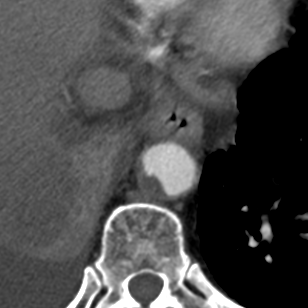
CT angiography of the aorta, axial slice.
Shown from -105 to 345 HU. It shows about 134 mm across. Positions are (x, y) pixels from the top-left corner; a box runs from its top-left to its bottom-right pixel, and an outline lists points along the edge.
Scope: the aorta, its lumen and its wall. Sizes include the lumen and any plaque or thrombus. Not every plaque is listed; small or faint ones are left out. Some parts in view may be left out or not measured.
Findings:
Aorta (138, 139)-(197, 198): single lumen, without aneurysm or stenosis, measuring 26 by 26 mm. Lumen: outline (166, 143) (174, 143) (182, 148) (193, 161) (194, 167) (191, 184) (174, 195) (169, 195) (163, 182) (153, 172) (147, 173) (144, 168) (143, 159) (147, 152) (153, 146). Non-calcified wall material: outline (140, 160) (146, 173) (149, 176) (154, 174) (162, 182) (168, 198) (154, 195) (144, 187) (138, 174), on the right posterior side; outline (175, 140) (184, 143) (193, 152) (194, 158) (189, 158) (186, 151) (175, 144), on the left anterior side.
IMPRESSION
No aneurysm, dissection or stenosis here. Atherosclerosis, with non-calcified plaque or thrombus.